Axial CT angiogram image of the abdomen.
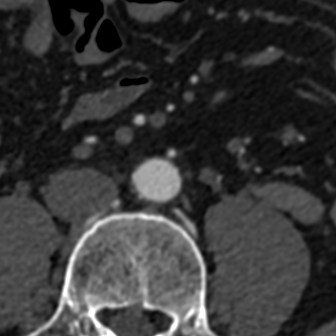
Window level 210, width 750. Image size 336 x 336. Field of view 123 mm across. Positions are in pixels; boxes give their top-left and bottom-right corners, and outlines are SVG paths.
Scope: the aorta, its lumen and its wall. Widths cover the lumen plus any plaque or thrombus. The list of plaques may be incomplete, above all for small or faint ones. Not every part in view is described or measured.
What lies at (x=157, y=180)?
Patent lumen of the abdominal aorta.
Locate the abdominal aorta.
x1=132 y1=160 x2=180 y2=201.
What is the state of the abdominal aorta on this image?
Not aneurysmal, dissected or narrowed.
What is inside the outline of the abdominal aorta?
Patent lumen: about 320 HU.
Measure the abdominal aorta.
Diameter about 16 mm.